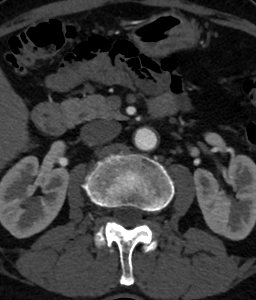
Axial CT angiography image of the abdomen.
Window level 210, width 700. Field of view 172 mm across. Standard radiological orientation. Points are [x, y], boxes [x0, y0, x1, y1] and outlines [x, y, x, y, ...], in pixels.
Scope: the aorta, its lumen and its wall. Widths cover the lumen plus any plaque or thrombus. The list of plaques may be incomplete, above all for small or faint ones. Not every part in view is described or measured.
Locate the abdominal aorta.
[134, 126, 159, 149].
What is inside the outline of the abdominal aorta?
Contrast-filled lumen: [145, 139], about 350 HU.
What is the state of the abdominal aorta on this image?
No aneurysm, dissection or stenosis.
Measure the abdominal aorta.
Diameter about 17 mm.